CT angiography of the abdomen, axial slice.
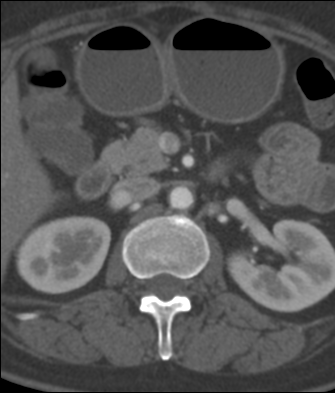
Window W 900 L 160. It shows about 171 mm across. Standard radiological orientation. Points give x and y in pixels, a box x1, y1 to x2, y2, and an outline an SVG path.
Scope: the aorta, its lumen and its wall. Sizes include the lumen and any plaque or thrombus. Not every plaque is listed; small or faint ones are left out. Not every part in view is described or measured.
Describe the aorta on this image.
Abdominal aorta x1=170 y1=187 x2=192 y2=209: no aneurysm, dissection or stenosis, diameter about 12 mm. Contrast-filled lumen: near 350 HU.